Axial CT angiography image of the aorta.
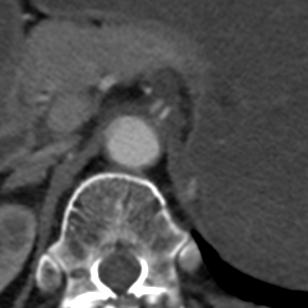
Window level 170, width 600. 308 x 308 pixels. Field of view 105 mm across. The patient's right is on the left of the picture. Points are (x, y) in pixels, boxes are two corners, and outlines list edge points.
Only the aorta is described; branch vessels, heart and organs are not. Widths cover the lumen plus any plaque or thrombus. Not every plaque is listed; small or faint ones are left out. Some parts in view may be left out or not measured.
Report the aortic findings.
[{"segment": "aorta", "location": "outline (124, 116) (141, 120) (156, 137) (158, 152) (147, 163) (128, 165) (111, 156) (107, 131)", "finding": "single lumen, without aneurysm or stenosis", "size": "18 x 16 mm"}]